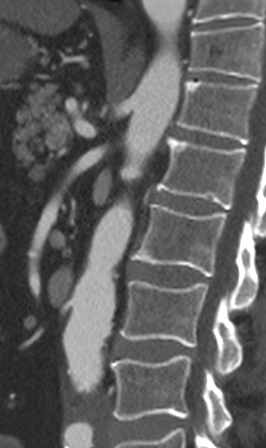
CT angiography of the abdomen, sagittal view.
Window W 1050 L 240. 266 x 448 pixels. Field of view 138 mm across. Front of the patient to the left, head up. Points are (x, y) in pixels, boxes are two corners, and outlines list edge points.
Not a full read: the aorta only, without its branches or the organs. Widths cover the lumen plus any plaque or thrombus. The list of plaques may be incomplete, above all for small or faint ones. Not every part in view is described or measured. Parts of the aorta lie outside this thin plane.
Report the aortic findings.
Descending thoracic aorta (143, 0)-(185, 31): no aneurysm, dissection or stenosis, cut off-center by this plane.
Aorta from the diaphragm to the abdominal part outline (166, 51) (172, 51) (176, 67) (179, 69) (178, 92) (174, 110) (152, 149) (146, 152) (141, 161) (132, 161) (132, 152) (129, 150) (127, 137) (134, 112) (126, 108) (127, 99) (130, 99) (137, 91) (158, 56) (162, 56): not aneurysmal, dissected or narrowed, up to about 22 mm wide on this picture.
Abdominal aorta outline (113, 207) (129, 210) (130, 230) (121, 256) (110, 271) (113, 310) (109, 321) (112, 326) (102, 344) (104, 360) (97, 381) (91, 391) (77, 391) (72, 376) (67, 372) (70, 365) (64, 332) (72, 316) (70, 302) (76, 286) (90, 264) (94, 236) (101, 220): single lumen, without aneurysm or stenosis, greatest width here about 21 mm.